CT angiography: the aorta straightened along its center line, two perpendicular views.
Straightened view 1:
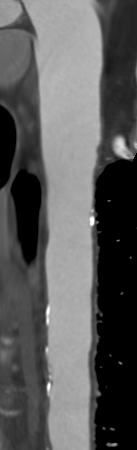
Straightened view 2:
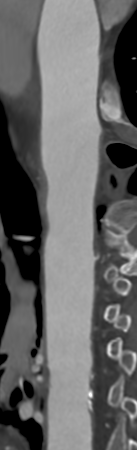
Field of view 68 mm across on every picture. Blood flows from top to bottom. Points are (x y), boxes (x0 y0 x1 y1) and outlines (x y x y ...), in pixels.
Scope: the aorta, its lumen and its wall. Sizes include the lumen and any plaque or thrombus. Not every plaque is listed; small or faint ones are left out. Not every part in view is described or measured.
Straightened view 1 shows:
Aorta from the ascending part to the descending thoracic part outline (38 0 95 0 102 39 101 137 92 175 90 449 47 449 45 437 49 434 49 410 44 408 49 403 44 356 48 341 44 329 48 192 33 42 36 31 26 11): no aneurysm, dissection or stenosis, up to about 34 mm wide on this picture. Non-calcified plaque or thrombus: (49 446). Calcified plaque: (48 311); (48 386); (92 220).
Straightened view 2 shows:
Aorta from the ascending part to the descending thoracic part outline (44 0 93 0 99 22 96 112 101 133 92 206 96 258 90 325 91 449 47 449 44 252 49 224 47 180 40 156 42 93 37 55): single lumen, without aneurysm or stenosis, greatest width here about 32 mm. Calcified plaque: (90 394).
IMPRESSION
No aneurysm, dissection or stenosis here. Atherosclerosis, with calcified plaque and non-calcified plaque or thrombus.